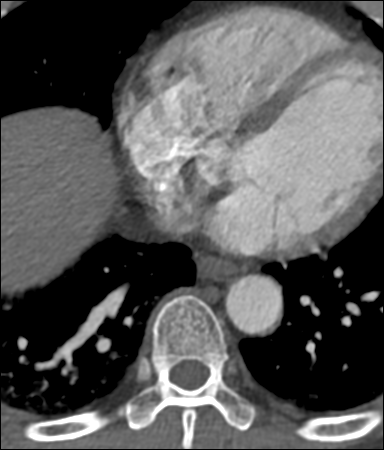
CT angiogram of the chest, axial slice.
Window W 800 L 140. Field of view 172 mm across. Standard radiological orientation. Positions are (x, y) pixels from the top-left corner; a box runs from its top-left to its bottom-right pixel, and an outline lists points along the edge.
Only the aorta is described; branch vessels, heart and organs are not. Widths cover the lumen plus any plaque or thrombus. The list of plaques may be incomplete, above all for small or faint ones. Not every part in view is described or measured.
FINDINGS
Descending aorta (228, 276)-(279, 330): single lumen, without aneurysm or stenosis, about 24 mm across. Patent lumen: near 290 HU.
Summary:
No aneurysm, dissection or stenosis here.